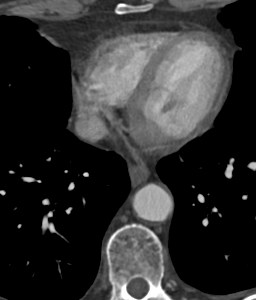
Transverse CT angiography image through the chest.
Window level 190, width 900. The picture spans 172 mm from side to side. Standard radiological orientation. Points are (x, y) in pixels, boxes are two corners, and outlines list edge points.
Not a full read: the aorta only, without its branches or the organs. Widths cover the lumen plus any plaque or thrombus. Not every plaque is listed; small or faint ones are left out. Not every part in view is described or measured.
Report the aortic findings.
Descending aorta: outline (148, 185) (159, 187) (169, 197) (170, 208) (163, 219) (152, 220) (144, 218) (135, 208) (136, 194)
- finding: no aneurysm, dissection or stenosis
- size: 25 x 23 mm
- contrast-filled lumen: about 330 HU